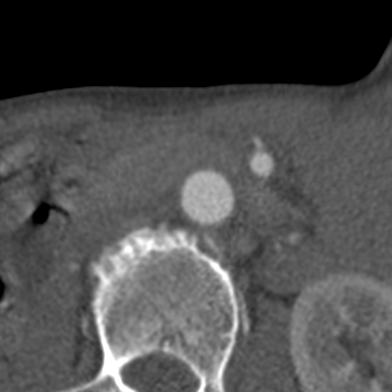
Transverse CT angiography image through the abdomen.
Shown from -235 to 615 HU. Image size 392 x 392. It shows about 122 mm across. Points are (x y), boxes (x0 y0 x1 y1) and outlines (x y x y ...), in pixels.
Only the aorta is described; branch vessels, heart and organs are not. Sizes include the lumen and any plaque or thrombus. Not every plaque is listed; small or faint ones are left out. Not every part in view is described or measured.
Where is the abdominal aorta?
(175 163 241 229).
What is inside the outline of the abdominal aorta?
Contrast-filled lumen: outline (197 172 214 172 230 188 232 207 218 221 201 223 181 203 185 182). Non-calcified plaque or thrombus: (230 179), on the left anterior side.
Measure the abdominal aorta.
Measuring 21 by 20 mm.
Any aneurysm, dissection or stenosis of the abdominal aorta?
Not aneurysmal, dissected or narrowed.